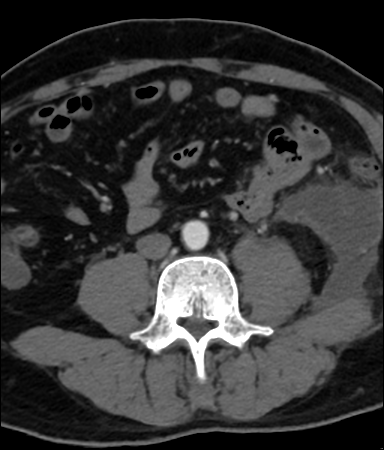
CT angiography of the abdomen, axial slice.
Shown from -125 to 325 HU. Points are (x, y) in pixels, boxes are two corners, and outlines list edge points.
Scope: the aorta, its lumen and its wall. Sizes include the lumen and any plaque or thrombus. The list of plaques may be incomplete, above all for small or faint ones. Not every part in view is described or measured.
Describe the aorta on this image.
Abdominal aorta outline (191, 222) (200, 222) (206, 228) (204, 244) (197, 248) (188, 245) (183, 231) (186, 225): no aneurysm, dissection or stenosis.